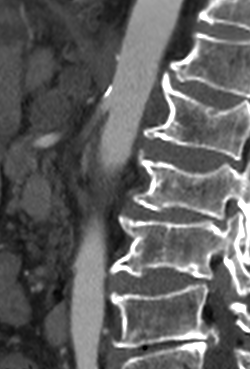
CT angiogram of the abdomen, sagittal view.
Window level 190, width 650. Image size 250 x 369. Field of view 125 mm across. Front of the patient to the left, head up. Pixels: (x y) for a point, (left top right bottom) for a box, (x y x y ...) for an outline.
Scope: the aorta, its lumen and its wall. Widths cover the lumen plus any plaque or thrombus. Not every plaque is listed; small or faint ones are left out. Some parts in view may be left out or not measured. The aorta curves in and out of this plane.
Findings:
Aorta from the descending thoracic part to the abdominal part outline (137 0 181 0 175 21 156 61 154 78 141 108 128 154 115 166 107 166 102 158 104 156 102 136 105 125 109 121 110 110 103 96 109 87 113 86 118 57 121 54): single lumen, without aneurysm or stenosis, up to about 20 mm wide on this picture. Calcified plaque: (108 91).
Abdominal aorta outline (91 230 97 230 101 235 104 273 101 282 100 329 102 331 97 335 96 351 77 351 72 332 74 278 77 273 75 263 85 244 85 238): single lumen, without aneurysm or stenosis, greatest width here about 15 mm.
Summary:
No aneurysm, dissection or stenosis here. Atherosclerosis, with calcified plaque.